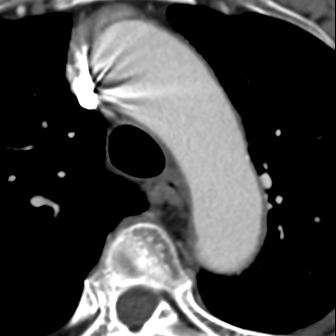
Axial CT angiography image of the upper chest.
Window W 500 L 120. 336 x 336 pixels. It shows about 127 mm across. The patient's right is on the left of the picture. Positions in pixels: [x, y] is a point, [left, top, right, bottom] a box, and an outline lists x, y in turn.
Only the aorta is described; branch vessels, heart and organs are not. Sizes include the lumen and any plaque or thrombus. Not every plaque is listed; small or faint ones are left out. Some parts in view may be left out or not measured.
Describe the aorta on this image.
Aortic arch outline [122, 21, 147, 22, 183, 44, 202, 63, 231, 110, 261, 196, 259, 233, 255, 237, 254, 249, 234, 269, 218, 271, 208, 267, 198, 255, 191, 187, 177, 158, 154, 131, 129, 115, 116, 102, 93, 72, 93, 44, 111, 24]: no aneurysm, dissection or stenosis, cut lengthwise, about 33 mm wide.